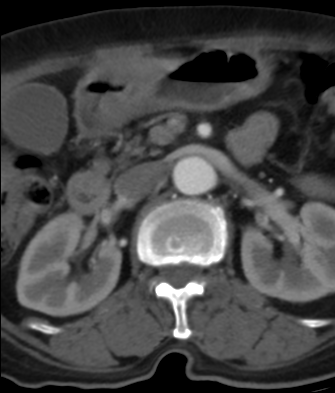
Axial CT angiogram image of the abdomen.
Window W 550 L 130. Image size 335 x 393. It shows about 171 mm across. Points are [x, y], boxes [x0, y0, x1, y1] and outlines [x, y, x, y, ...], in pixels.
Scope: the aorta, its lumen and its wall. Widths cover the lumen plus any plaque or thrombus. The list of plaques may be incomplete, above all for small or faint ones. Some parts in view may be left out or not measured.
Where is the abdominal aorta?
[174, 157, 213, 193].
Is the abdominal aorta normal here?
No aneurysm, dissection or stenosis.
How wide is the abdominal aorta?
Diameter about 20 mm.
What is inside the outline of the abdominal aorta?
Contrast-filled lumen: near 250 HU.